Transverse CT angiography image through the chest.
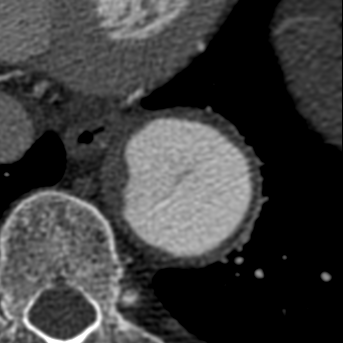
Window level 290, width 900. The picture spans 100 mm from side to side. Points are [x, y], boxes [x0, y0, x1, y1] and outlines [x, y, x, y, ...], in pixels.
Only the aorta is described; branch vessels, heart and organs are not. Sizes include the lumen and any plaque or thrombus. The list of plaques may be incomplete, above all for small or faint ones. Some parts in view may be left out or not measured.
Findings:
Descending aorta outline [162, 117, 204, 121, 246, 159, 250, 174, 248, 205, 239, 223, 218, 244, 199, 254, 174, 254, 146, 242, 123, 221, 111, 196, 111, 168, 118, 149, 137, 128]: aneurysmal dilatation, about 40 mm across. Non-calcified plaque or thrombus: outline [122, 145, 126, 146, 131, 177, 124, 195, 124, 215, 120, 216, 111, 196, 111, 168], on the right side, near 60 HU.
Conclusion:
Aneurysm of the descending aorta. Non-calcified plaque or thrombus.